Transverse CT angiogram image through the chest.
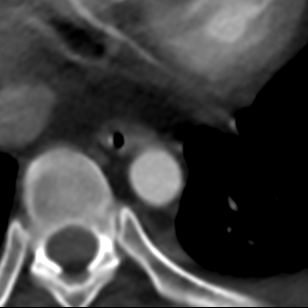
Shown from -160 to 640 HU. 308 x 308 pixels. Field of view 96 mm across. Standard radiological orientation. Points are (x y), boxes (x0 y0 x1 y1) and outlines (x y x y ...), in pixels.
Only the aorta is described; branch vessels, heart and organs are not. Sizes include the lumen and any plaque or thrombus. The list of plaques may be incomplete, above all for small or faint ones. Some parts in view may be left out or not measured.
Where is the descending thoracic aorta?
(132 150 180 202).
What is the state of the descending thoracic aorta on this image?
Unremarkable.
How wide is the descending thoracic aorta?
Diameter about 16 mm.
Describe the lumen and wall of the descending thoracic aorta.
Contrast-filled lumen: near 380 HU.